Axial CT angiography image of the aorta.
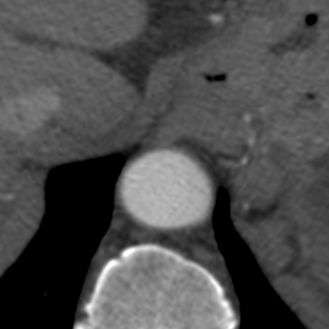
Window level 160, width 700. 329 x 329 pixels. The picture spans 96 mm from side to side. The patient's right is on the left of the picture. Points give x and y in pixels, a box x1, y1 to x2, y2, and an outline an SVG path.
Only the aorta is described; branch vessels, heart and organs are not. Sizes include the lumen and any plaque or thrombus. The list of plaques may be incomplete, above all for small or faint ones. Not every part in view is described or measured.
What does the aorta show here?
[{"segment": "aorta", "location": "x1=124 y1=153 x2=206 y2=226", "finding": "not aneurysmal, dissected or narrowed", "size": "measuring 25 by 22 mm"}]